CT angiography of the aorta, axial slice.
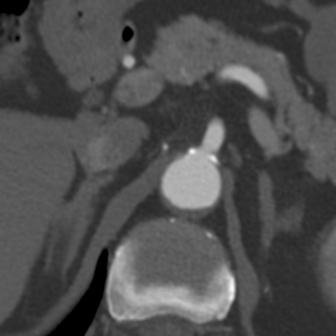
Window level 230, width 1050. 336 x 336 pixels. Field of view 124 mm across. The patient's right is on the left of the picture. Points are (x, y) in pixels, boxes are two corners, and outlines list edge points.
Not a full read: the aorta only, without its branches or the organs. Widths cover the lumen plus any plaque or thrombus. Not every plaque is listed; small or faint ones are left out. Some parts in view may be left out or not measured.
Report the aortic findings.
Aorta: outline (189, 145) (199, 145) (215, 154) (221, 180) (212, 209) (200, 217) (182, 215) (162, 202) (162, 176) (171, 162) (171, 152)
- finding: not aneurysmal, dissected or narrowed
- size: measuring 27 by 22 mm
- lumen: (191, 183)
- non-calcified plaque or thrombus: (199, 212), along the posterior wall, about 50 HU